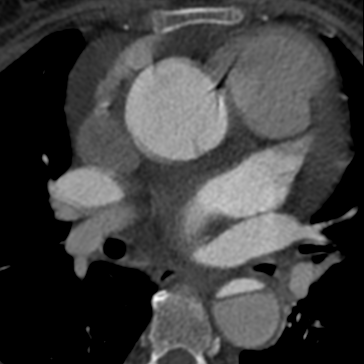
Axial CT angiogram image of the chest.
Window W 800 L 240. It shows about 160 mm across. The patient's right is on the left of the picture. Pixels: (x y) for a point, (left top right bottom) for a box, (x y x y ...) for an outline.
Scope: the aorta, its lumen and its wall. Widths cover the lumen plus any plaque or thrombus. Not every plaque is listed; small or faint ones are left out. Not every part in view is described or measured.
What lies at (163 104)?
False lumen of the ascending aorta.
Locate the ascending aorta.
Outline (169 57 186 57 198 68 211 73 226 90 227 110 183 160 160 161 141 152 129 137 125 125 125 103 134 79 150 63 157 63).
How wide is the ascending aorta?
About 41 mm wide, cut at a slant.
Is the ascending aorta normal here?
Dissection, with two lumens.
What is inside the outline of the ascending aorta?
True lumen: outline (224 88 227 110 197 146 183 160 157 160 155 155 172 155 187 145 192 135 193 120 210 94 214 90), on the left posterior side, near 320 HU. False lumen: (163 104), about 330 HU.
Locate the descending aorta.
Outline (242 277 253 277 262 281 278 300 279 306 279 320 273 334 264 343 253 347 234 344 224 335 213 314 213 301 218 289 233 278).
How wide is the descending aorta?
Measuring 32 by 29 mm.
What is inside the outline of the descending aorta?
True lumen: outline (242 277 256 278 265 284 264 288 254 293 244 293 243 296 216 295 225 283 233 278), on the anterior side, about 390 HU. False lumen: outline (256 292 271 292 278 300 278 324 264 343 253 347 239 346 227 338 216 323 213 306 214 303 227 298 244 297), about 200 HU.
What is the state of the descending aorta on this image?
Dissected, with a true and a false lumen.
Stanford type A dissection, since it involves the ascending aorta.